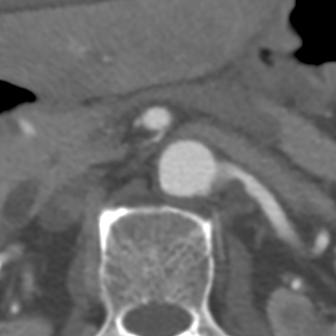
Axial CT angiogram image of the aorta.
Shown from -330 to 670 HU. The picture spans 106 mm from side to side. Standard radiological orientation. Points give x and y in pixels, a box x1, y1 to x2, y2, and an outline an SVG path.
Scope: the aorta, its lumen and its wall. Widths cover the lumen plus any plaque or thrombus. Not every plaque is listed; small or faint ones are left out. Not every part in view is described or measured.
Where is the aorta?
Outline M180 140L200 142L221 166L217 187L201 203H172L156 187V164Z.
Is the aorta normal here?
Not aneurysmal, dissected or narrowed.
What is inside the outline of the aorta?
Contrast-filled lumen: about 410 HU. Non-calcified wall material: outline M169 195H204L205 199L189 205L172 203Z, along the posterior wall.
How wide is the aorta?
About 21 mm across.